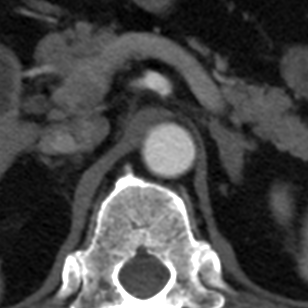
Transverse CT angiogram image through the aorta.
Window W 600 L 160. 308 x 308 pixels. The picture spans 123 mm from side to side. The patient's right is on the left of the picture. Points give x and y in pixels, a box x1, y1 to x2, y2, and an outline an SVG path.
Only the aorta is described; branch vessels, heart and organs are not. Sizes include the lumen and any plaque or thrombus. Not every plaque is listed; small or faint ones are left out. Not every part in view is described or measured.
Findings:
Aorta x1=146 y1=126 x2=192 y2=173: no aneurysm, dissection or stenosis, about 19 mm across.
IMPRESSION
No aneurysm, dissection or stenosis here.